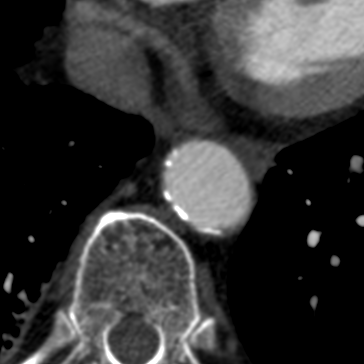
Transverse CT angiography image through the chest.
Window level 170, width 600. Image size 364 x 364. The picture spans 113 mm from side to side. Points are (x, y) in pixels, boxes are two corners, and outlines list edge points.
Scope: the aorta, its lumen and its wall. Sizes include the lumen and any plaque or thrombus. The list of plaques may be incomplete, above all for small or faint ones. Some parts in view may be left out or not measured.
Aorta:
Descending thoracic aorta outline (192, 142) (225, 148) (245, 175) (247, 207) (223, 233) (196, 229) (172, 209) (166, 196) (166, 159) (177, 146): no aneurysm, dissection or stenosis, 30 x 25 mm. Calcified plaque: (168, 163), along the right anterior wall; (183, 215), on the right posterior side.
Impression:
No aneurysm, dissection or stenosis here. Atherosclerosis, with calcified plaque.